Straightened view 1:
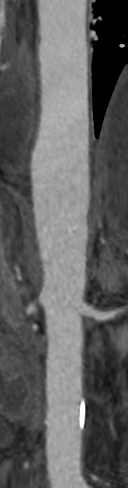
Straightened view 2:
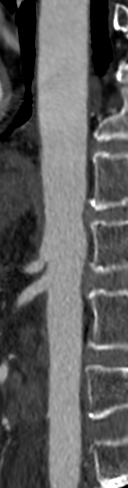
CT angiography: the aorta straightened along its center line, two perpendicular views.
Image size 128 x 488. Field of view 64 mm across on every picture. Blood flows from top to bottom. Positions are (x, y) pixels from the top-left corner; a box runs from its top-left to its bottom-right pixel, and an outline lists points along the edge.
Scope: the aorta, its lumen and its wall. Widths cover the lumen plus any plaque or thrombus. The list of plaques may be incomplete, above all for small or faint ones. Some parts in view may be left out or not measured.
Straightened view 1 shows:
Aorta from the descending thoracic part to the abdominal part (32, 0)-(91, 487): no aneurysm, dissection or stenosis, up to about 28 mm wide on this picture. Non-calcified wall material: outline (86, 0) (91, 0) (89, 9) (91, 21) (88, 28) (85, 27); outline (86, 30) (89, 32) (91, 52) (89, 55) (85, 40). Calcified plaque: (82, 410).
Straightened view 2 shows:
Aorta from the descending thoracic part to the abdominal part (37, 0)-(89, 487): not aneurysmal, dissected or narrowed, up to about 25 mm wide on this picture.
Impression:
No aneurysm, dissection or stenosis here. Atherosclerosis, with calcified and non-calcified wall material.